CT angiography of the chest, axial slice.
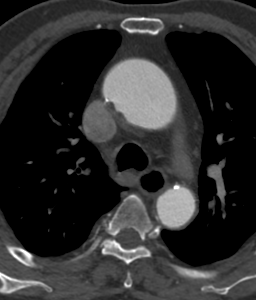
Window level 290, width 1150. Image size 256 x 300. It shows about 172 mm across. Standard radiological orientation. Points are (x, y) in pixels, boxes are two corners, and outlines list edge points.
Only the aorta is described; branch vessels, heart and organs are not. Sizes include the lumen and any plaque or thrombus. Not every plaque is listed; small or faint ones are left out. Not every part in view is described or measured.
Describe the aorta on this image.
Ascending aorta outline (128, 59) (142, 59) (153, 63) (170, 81) (176, 99) (176, 107) (173, 118) (165, 126) (143, 130) (131, 130) (117, 124) (107, 113) (103, 105) (104, 80) (115, 65): aneurysm, diameter about 50 mm. Non-calcified wall material: outline (112, 103) (115, 110) (120, 112) (128, 123) (144, 129) (131, 130) (117, 124) (109, 116) (104, 106), on the right posterior side, near 50 HU.
Descending aorta outline (176, 184) (183, 185) (191, 192) (194, 198) (194, 211) (184, 224) (178, 227) (168, 227) (159, 222) (155, 217) (157, 199): single lumen, without aneurysm or stenosis, short axis about 25 mm (oblique cut). Calcified plaque: (176, 187), along the anterior wall.